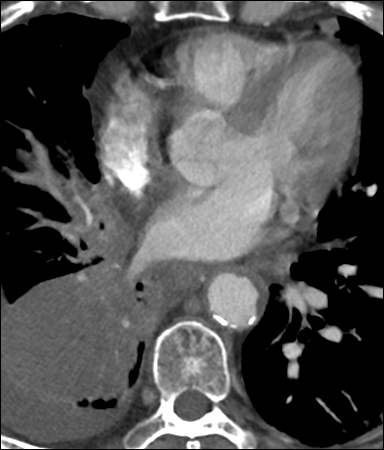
CT angiography of the chest, axial slice.
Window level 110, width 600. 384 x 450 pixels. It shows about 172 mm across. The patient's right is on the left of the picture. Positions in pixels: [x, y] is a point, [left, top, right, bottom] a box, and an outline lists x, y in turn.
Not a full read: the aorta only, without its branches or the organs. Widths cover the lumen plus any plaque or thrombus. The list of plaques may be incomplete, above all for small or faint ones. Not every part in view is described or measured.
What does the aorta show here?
Descending aorta: [206, 270, 266, 330]
- finding: no aneurysm, dissection or stenosis
- size: measuring 27 by 27 mm
- contrast-filled lumen: [232, 298]
- non-calcified plaque or thrombus: [261, 304], along the left wall
- wall calcification: [223, 322], on the right posterior side; [251, 321], along the left posterior wall